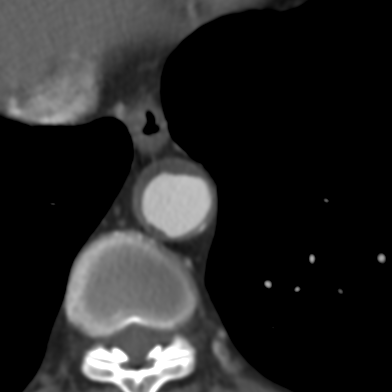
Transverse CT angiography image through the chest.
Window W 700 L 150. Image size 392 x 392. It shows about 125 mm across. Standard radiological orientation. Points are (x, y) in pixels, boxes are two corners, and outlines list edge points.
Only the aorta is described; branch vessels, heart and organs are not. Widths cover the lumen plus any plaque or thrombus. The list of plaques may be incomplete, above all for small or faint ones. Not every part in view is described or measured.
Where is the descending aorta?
Outline (165, 160) (188, 162) (208, 182) (210, 206) (205, 213) (205, 228) (200, 233) (175, 239) (154, 237) (135, 218) (133, 196) (137, 181) (150, 166).
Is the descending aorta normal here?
Not aneurysmal, dissected or narrowed.
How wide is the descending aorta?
Measuring 26 by 25 mm.
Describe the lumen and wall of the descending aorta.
Lumen: outline (162, 173) (199, 177) (210, 192) (210, 206) (203, 220) (177, 237) (169, 237) (148, 222) (141, 207) (145, 188), near 310 HU. Non-calcified plaque or thrombus: outline (165, 160) (188, 162) (200, 175) (162, 172) (144, 188) (140, 200) (142, 215) (164, 233) (163, 237) (154, 237) (135, 218) (133, 196) (141, 175) (156, 162), on the right anterior side, near 10 HU.